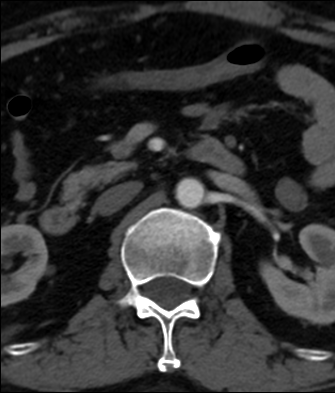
Transverse CT angiogram image through the abdomen.
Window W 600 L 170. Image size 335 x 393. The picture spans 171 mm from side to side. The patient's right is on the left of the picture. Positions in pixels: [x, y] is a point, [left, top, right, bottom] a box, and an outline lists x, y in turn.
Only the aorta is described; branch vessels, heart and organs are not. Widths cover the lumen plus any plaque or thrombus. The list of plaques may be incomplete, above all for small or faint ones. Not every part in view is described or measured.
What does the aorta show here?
Abdominal aorta [178, 179, 202, 206]: no aneurysm, dissection or stenosis, measuring 14 by 13 mm.